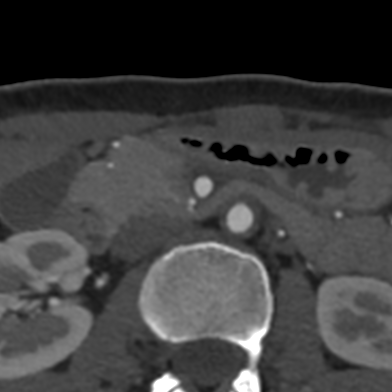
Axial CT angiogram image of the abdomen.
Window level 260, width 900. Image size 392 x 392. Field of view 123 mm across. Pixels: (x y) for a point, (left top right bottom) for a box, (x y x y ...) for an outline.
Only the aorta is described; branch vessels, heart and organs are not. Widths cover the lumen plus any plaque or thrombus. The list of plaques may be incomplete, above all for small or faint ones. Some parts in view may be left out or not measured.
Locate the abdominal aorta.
(221 199 257 236).
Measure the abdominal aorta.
About 12 mm across.
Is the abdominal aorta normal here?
Luminal narrowing.
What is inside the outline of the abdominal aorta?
Contrast-filled lumen: outline (237 205 247 207 252 216 243 230 232 230 228 225 228 214), 40% of the cross-section. Non-calcified plaque or thrombus: outline (230 199 239 202 227 214 231 229 228 234 221 227 221 208), along the right wall, about 60 HU.